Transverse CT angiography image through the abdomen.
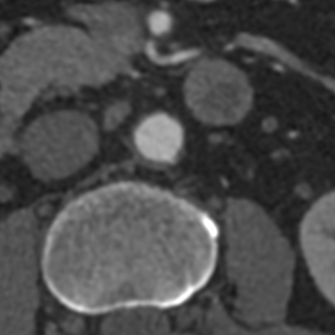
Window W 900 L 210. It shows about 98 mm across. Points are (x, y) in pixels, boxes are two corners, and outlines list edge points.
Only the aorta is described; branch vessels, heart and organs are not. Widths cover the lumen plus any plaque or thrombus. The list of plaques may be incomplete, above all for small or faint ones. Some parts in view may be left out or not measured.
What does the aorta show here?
Abdominal aorta: (136, 117)-(183, 166)
- finding: single lumen, without aneurysm or stenosis
- size: measuring 15 by 14 mm